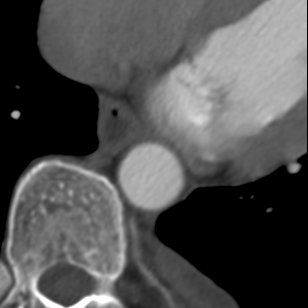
Axial CT angiography image of the chest.
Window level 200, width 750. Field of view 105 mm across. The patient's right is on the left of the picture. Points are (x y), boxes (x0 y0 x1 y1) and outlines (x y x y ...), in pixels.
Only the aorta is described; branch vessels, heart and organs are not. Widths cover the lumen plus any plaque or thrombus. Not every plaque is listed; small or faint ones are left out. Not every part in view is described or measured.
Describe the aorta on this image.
Descending thoracic aorta: (121 145 179 207)
- finding: single lumen, without aneurysm or stenosis
- size: diameter about 21 mm